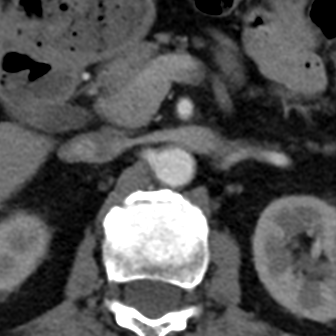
Axial CT angiogram image of the abdomen.
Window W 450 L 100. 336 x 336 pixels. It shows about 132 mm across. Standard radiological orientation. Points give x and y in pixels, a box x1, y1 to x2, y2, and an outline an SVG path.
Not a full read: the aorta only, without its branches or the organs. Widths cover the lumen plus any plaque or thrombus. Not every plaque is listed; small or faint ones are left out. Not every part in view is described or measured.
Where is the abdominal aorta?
Outline M166 151L184 152L190 159V173L181 184H170L157 173L155 158Z.
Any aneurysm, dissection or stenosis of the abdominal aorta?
Single lumen, without aneurysm or stenosis.
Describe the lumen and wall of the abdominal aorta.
Contrast-filled lumen: about 210 HU.
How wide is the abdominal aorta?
About 14 mm across.